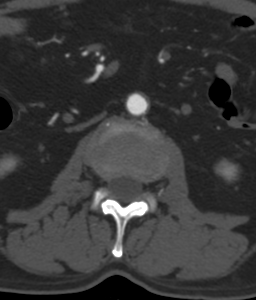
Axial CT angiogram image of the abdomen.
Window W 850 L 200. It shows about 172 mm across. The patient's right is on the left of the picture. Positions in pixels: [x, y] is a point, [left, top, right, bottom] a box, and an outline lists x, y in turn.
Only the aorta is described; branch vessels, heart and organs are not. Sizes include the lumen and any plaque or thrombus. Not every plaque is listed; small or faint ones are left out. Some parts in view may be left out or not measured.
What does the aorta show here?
Abdominal aorta [127, 93, 149, 115]: not aneurysmal, dissected or narrowed, measuring 16 by 15 mm. Contrast-filled lumen: [136, 104].